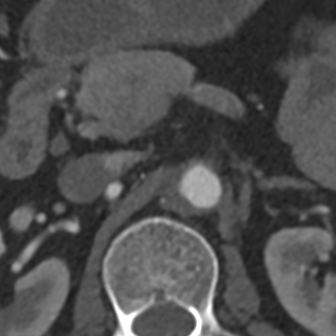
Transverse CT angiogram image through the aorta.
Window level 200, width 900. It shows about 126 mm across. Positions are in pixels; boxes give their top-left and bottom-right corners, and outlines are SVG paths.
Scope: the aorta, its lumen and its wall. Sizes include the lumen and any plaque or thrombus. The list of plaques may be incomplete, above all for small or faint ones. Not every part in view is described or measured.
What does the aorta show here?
Aorta: outline M187 163H201L219 181L216 203L201 214L180 211L169 196L170 178Z
- finding: single lumen, without aneurysm or stenosis
- size: diameter about 19 mm
- lumen: outline M193 168L209 171L216 177L219 194L212 205H194L181 192V182Z, on the left side, about 350 HU
- non-calcified wall material: outline M187 163L194 166L184 174L180 192L194 206L206 209L201 214L180 211L169 196L170 178Z, on the right side